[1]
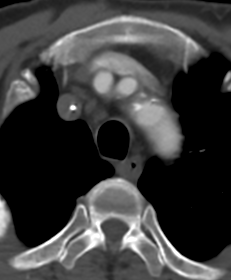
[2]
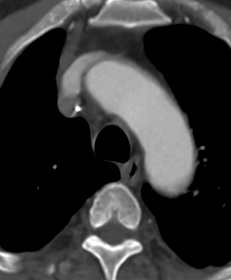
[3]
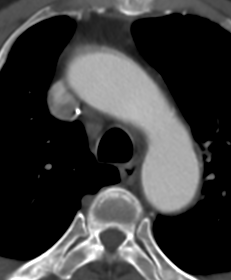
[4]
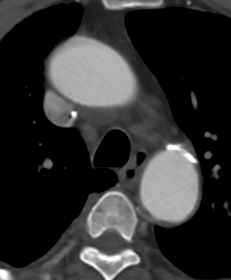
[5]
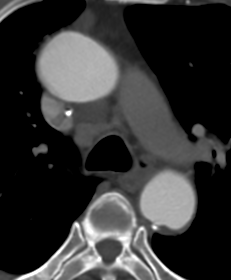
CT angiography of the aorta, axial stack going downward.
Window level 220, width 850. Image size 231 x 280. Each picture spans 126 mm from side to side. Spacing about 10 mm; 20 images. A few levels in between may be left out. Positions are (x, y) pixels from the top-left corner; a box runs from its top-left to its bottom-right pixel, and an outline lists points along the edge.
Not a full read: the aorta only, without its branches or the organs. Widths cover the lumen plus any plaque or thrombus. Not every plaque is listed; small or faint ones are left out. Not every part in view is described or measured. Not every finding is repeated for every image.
Image 5. Ascending aorta (39, 32)-(117, 101): slightly wide (borderline), with no dissection or stenosis, short axis about 37 mm (oblique cut). Descending thoracic aorta (140, 171)-(194, 231): wider than usual, diameter about 31 mm. Non-calcified plaque or thrombus: (163, 228), on the posterior side. Calcified plaque: (154, 227), along the right posterior wall.
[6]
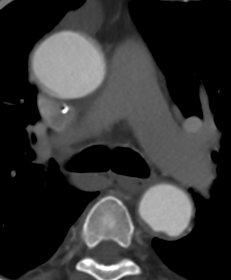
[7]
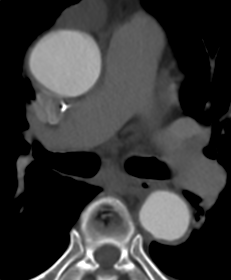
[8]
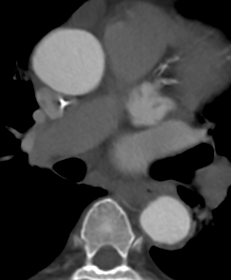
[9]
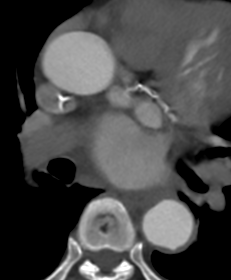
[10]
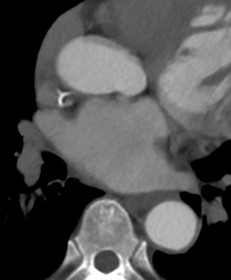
Image 9. Ascending aorta (43, 32)-(113, 94): no aneurysm, dissection or stenosis, short axis about 34 mm (oblique cut). Descending thoracic aorta (142, 200)-(192, 248): single lumen, without aneurysm or stenosis, 28 x 26 mm.
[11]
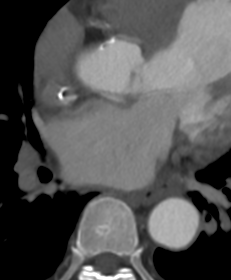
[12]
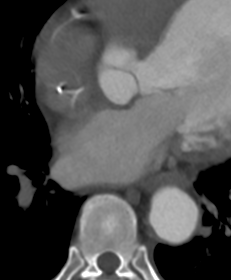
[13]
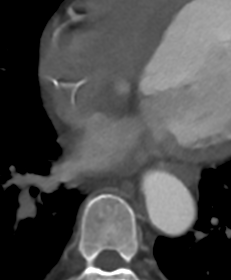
Image 12. Descending thoracic aorta (150, 188)-(197, 242): single lumen, without aneurysm or stenosis, measuring 30 by 26 mm.
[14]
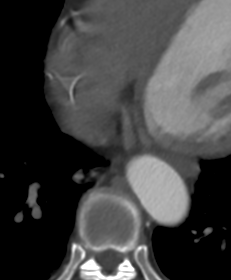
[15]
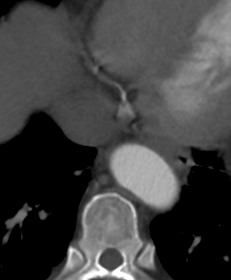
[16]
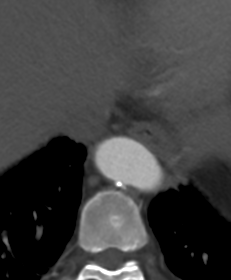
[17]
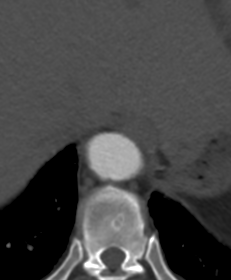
Image 17. Aorta (88, 134)-(140, 179): not aneurysmal, dissected or narrowed, about 25 mm wide, cut at a slant.
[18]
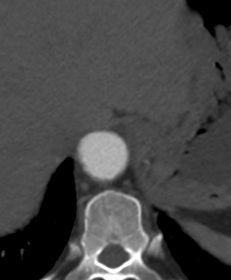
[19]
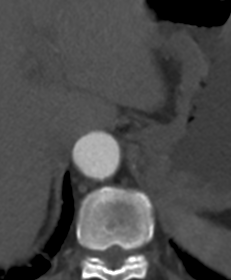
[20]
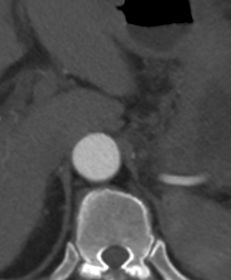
Image 19. Aorta (74, 131)-(118, 179): not aneurysmal, dissected or narrowed, diameter about 25 mm.
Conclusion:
Mild dilatation of the descending thoracic aorta, seen from images 4 to 5. Borderline calibre of the ascending aorta, seen from images 4 to 8. No dissection or stenosis on these images. Atherosclerosis, with calcified and non-calcified wall material.